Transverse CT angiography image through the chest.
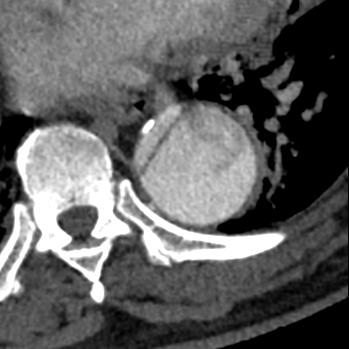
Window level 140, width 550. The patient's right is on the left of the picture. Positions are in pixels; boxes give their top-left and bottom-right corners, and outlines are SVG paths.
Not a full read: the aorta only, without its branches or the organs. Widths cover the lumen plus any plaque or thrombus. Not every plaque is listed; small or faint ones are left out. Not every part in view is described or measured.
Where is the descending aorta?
x1=135 y1=99 x2=262 y2=227.
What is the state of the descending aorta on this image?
Dissection.
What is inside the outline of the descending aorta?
True lumen: outline M168 99L174 101L173 107L184 113L185 118L152 193L146 194L141 177L144 171L137 164L135 146L140 143L142 133L151 132L158 123L157 111Z, along the right anterior wall. False lumen: (x=209, y=172), about 260 HU. Non-calcified plaque or thrombus: (x=255, y=190), on the left posterior side, about 50 HU. Wall calcification: (x=147, y=127), on the right anterior side.